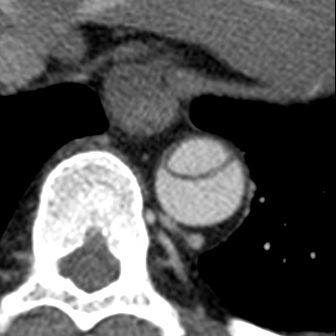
CT angiography of the chest, axial slice.
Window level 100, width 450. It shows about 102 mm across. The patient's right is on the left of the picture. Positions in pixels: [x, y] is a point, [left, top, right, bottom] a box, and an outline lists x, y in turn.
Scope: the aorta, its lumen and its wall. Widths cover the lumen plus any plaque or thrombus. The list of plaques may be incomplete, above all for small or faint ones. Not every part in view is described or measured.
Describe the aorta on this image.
Descending thoracic aorta [158, 140, 242, 223]: dissection, with two lumens, measuring 26 by 26 mm. True lumen: outline [192, 140, 211, 140, 227, 158, 204, 172, 182, 170, 171, 163, 171, 156, 183, 143], on the anterior side. False lumen: outline [231, 162, 240, 170, 242, 194, 227, 216, 211, 223, 185, 223, 164, 209, 158, 199, 160, 172, 196, 182, 215, 176], along the posterior wall, near 200 HU.